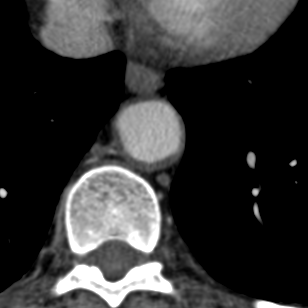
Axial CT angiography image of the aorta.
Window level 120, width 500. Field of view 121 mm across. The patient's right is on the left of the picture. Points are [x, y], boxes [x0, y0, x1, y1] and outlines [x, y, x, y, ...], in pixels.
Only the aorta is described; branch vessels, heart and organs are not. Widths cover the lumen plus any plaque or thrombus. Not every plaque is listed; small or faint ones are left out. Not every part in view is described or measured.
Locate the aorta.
Outline [136, 102, 164, 103, 178, 112, 185, 128, 185, 141, 169, 164, 157, 169, 143, 169, 132, 164, 119, 150, 116, 143, 119, 117].
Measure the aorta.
Diameter about 27 mm.
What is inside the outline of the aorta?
Lumen: [150, 131], about 210 HU. Non-calcified plaque or thrombus: outline [117, 129, 127, 152, 133, 158, 152, 163, 174, 153, 176, 157, 157, 169, 138, 167, 119, 150, 116, 143], along the posterior wall.
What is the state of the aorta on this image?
Single lumen, without aneurysm or stenosis.